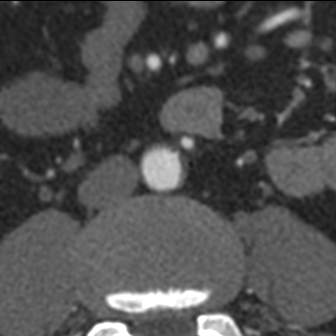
CT angiography of the abdomen, axial slice.
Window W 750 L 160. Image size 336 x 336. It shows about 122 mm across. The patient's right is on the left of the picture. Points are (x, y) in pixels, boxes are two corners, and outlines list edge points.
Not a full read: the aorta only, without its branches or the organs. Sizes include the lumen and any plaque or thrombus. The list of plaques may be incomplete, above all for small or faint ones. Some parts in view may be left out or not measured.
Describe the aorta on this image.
Abdominal aorta (144, 149)-(180, 189): single lumen, without aneurysm or stenosis, 15 x 14 mm.